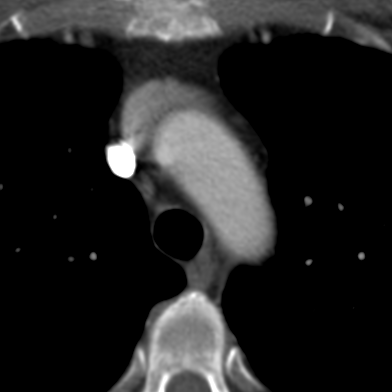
Axial CT angiogram image of the upper chest.
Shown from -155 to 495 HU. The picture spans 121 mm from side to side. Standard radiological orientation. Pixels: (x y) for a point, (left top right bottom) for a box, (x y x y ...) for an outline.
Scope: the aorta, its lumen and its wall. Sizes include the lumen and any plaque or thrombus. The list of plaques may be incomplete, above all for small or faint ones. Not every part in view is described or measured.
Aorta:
Aortic arch outline (176 112 205 114 238 142 260 186 269 223 269 232 255 254 237 254 229 248 185 186 154 158 154 132): not aneurysmal, dissected or narrowed, cut lengthwise, about 21 mm wide.
IMPRESSION
No aneurysm, dissection or stenosis here.